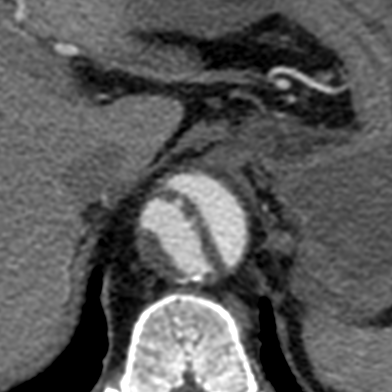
Transverse CT angiography image through the aorta.
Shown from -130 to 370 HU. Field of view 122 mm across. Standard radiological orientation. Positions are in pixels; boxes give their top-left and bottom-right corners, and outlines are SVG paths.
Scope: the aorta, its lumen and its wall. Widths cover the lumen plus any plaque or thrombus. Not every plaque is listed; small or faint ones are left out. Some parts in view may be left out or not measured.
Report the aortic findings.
Aorta x1=143 y1=175 x2=246 y2=275: dissection, with two lumens, measuring 33 by 28 mm. True lumen: (x=165, y=221), along the right wall, near 250 HU. False lumen: (x=204, y=188), along the left anterior wall, near 250 HU.